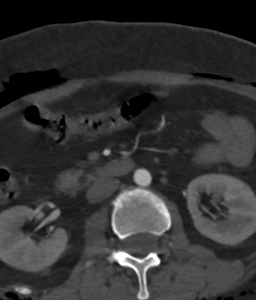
Transverse CT angiography image through the abdomen.
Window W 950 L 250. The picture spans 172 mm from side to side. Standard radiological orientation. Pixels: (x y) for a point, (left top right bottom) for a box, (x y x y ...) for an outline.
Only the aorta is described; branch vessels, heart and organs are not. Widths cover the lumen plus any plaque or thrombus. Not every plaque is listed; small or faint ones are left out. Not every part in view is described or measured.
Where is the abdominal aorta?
(135 170 150 185).
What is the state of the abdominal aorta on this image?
Unremarkable.
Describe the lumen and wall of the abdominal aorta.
Contrast-filled lumen: about 390 HU.
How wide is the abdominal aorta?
Measuring 12 by 10 mm.